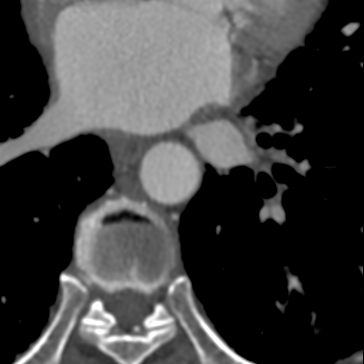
CT angiogram of the chest, axial slice.
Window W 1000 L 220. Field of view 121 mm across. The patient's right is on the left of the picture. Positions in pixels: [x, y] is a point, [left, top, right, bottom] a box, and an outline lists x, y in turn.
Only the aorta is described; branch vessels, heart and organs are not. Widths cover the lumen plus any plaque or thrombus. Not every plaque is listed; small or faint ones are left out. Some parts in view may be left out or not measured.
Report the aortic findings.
Descending thoracic aorta: [140, 142, 196, 203]
- finding: unremarkable
- size: about 19 mm across
- patent lumen: about 370 HU